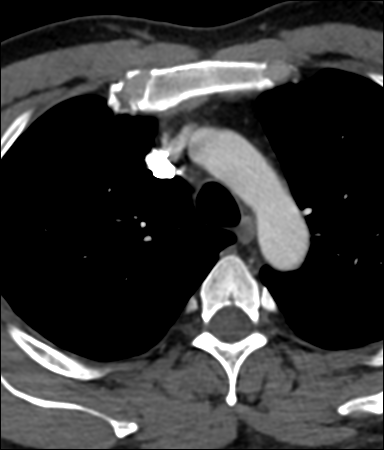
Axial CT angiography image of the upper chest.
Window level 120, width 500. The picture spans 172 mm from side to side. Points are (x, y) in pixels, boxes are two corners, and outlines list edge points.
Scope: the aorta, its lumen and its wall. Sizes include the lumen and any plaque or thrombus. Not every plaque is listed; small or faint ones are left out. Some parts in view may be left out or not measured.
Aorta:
Aortic arch outline (199, 128) (238, 134) (251, 144) (272, 168) (299, 210) (308, 233) (305, 254) (295, 267) (279, 269) (264, 257) (258, 242) (257, 217) (254, 211) (222, 180) (216, 179) (189, 155) (186, 137) (190, 131): unremarkable, seen along its length, about 22 mm in width.
IMPRESSION
Normal aorta here.